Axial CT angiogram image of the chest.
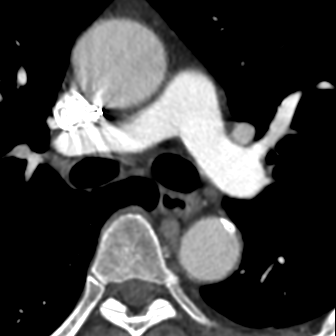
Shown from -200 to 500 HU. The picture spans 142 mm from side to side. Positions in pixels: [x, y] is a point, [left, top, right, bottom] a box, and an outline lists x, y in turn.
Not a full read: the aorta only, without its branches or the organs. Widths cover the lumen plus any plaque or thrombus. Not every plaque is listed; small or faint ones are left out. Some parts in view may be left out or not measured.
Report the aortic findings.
Ascending aorta [74, 20, 164, 106]: borderline calibre; not dissected or narrowed, about 37 mm across.
Descending thoracic aorta [181, 217, 238, 279]: single lumen, without aneurysm or stenosis, measuring 28 by 24 mm. Wall calcification: [226, 223], along the left anterior wall.